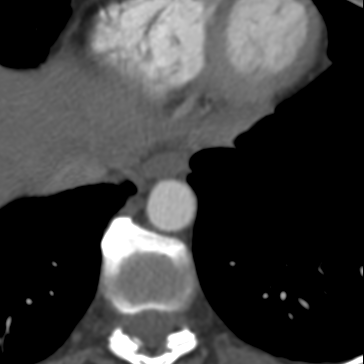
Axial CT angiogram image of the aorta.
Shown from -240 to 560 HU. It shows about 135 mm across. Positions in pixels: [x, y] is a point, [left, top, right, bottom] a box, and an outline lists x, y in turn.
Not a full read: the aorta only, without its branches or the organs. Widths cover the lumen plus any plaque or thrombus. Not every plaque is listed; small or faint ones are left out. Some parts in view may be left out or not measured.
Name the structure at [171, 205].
Patent lumen of the aorta.
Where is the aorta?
[148, 181, 193, 229].
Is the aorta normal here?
Normal.
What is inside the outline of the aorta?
Patent lumen: near 310 HU.
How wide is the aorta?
Measuring 18 by 17 mm.